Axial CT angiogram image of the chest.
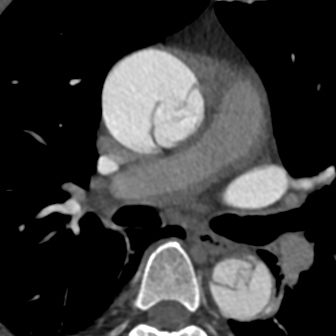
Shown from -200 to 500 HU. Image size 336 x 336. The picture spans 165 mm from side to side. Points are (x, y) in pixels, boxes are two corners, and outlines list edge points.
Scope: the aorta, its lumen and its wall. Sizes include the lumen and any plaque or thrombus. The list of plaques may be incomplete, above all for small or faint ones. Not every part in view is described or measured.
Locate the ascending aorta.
(102, 49)-(203, 153).
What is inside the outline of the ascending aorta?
True lumen: (177, 115), on the left posterior side. False lumen: (135, 86), on the right anterior side, near 370 HU.
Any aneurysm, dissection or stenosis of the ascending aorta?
Dissection, with two lumens.
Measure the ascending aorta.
Measuring 51 by 50 mm.
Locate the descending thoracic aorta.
(210, 258)-(271, 319).
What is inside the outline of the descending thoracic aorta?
True lumen: outline (225, 259) (240, 259) (251, 265) (251, 276) (248, 281) (243, 282) (245, 287) (230, 288) (228, 284) (221, 283) (222, 278) (212, 279) (214, 267), along the right anterior wall. False lumen: outline (256, 262) (266, 267) (271, 278) (270, 297) (266, 310) (248, 319) (227, 317) (212, 296) (210, 283) (225, 285) (226, 289) (243, 289) (256, 268), on the left posterior side, about 310 HU.
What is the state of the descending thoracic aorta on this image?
Dissected, with a true and a false lumen.
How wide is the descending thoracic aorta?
About 31 mm across.
The ascending aorta is involved: Stanford type A.